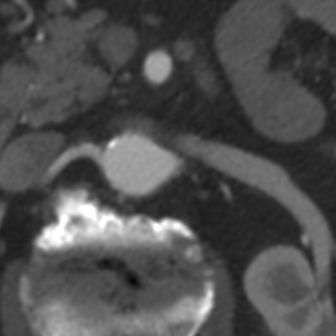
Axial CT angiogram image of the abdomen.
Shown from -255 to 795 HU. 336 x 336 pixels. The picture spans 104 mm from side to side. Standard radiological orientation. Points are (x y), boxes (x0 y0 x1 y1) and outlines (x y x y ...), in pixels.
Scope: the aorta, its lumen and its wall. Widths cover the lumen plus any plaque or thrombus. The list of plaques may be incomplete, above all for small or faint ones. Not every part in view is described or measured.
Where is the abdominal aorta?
(101 132 173 192).
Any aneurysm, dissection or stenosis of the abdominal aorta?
Single lumen, without aneurysm or stenosis.
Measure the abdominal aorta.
About 17 mm wide, cut at a slant.
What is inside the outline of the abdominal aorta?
Lumen: about 400 HU. Calcified plaque: (112 144), along the right anterior wall.